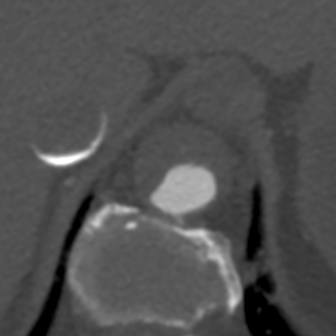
Transverse CT angiogram image through the aorta.
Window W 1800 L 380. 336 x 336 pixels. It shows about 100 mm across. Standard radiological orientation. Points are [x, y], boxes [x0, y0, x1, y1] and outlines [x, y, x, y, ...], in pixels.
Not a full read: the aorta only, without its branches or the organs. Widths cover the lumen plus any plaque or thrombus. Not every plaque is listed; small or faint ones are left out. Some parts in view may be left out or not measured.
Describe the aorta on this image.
Aorta outline [166, 121, 200, 123, 221, 142, 227, 155, 225, 189, 207, 210, 193, 217, 159, 214, 143, 201, 132, 183, 134, 148, 152, 128]: dissection, with two lumens, diameter about 29 mm. True lumen: outline [189, 163, 212, 172, 216, 194, 202, 208, 173, 217, 152, 205, 150, 196, 173, 166], on the posterior side, near 690 HU. False lumen: [171, 146], on the anterior side, near 40 HU.